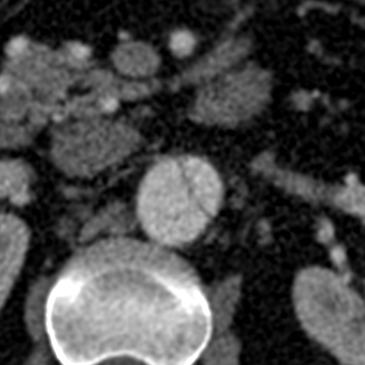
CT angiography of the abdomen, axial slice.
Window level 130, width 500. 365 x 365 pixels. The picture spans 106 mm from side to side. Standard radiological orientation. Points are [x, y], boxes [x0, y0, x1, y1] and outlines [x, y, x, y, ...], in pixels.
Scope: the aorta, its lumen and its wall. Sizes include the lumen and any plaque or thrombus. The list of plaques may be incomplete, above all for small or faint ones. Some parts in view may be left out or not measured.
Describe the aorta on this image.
Abdominal aorta: [137, 159, 219, 243]
- finding: dissection
- size: 27 x 22 mm
- true lumen: [204, 183], along the left anterior wall, about 210 HU
- false lumen: outline [162, 161, 178, 164, 182, 182, 187, 185, 187, 197, 194, 198, 205, 215, 203, 227, 187, 241, 161, 243, 147, 232, 140, 218, 140, 189, 147, 175], on the right posterior side, near 200 HU